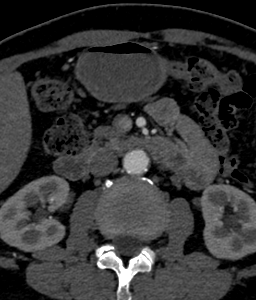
Axial CT angiography image of the abdomen.
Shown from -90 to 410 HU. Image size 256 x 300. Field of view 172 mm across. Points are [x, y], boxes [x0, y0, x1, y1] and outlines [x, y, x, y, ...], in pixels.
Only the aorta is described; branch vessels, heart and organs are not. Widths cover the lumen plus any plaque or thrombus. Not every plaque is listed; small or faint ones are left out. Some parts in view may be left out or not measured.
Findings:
Abdominal aorta [122, 149, 148, 175]: not aneurysmal, dissected or narrowed, diameter about 18 mm.
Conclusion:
No aneurysm, dissection or stenosis here.